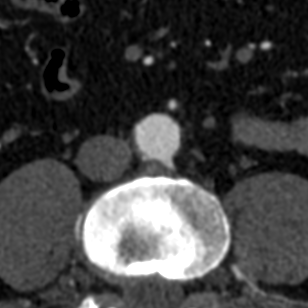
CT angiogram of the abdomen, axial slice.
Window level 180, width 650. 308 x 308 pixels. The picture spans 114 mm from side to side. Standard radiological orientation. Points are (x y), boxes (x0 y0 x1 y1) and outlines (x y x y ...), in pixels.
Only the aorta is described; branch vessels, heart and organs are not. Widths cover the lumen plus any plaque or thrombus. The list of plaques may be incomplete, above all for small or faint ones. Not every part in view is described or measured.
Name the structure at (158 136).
Patent lumen of the abdominal aorta.
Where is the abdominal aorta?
(137 117 177 157).
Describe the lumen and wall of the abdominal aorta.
Patent lumen: about 310 HU.
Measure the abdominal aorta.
16 x 15 mm.
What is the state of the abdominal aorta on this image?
Unremarkable.